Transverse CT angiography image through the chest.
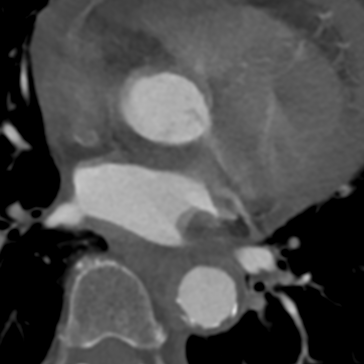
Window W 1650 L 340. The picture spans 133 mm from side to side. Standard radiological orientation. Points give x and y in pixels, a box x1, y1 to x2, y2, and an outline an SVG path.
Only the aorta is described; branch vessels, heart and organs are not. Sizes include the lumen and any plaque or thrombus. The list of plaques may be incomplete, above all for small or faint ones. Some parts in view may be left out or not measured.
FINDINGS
Proximal ascending aorta outline M161 72L183 76L203 95L210 126L197 139L186 143L153 141L127 122L122 112V98L127 85L136 78Z: no aneurysm, dissection or stenosis, short axis about 26 mm (oblique cut).
Descending thoracic aorta outline M199 262L224 264L243 285V300L236 318L212 333L191 331L165 304L167 283L178 272L188 270Z: not aneurysmal, dissected or narrowed, measuring 29 by 26 mm. Lumen: outline M199 266L221 270L234 283L236 296L232 299L228 315L219 323L199 324L180 305L178 287L182 279Z. Non-calcified plaque or thrombus: outline M182 270L186 274L177 287V294L167 295V283Z, on the right anterior side; outline M215 262L224 264L238 276L243 285L241 300L237 298L233 279L225 271L214 267Z, along the left anterior wall. Calcified plaque: (x=234, y=310), along the left posterior wall.
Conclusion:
No aneurysm, dissection or stenosis here. Calcified and non-calcified wall material.